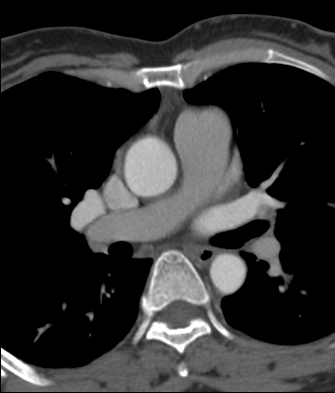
CT angiogram of the chest, axial slice.
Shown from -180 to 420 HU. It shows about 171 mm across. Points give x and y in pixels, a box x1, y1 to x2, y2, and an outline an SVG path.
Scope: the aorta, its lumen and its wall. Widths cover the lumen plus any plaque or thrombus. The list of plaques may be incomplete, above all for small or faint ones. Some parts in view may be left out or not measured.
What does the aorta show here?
Proximal ascending aorta outline M147 136L158 138L171 150L176 163V176L163 193L135 195L132 193L124 173V160L127 151L138 140Z: no aneurysm, dissection or stenosis, measuring 31 by 27 mm. Contrast-filled lumen: about 250 HU.
Descending thoracic aorta outline M219 254L234 255L243 262L244 278L232 292H221L216 287V257Z: single lumen, without aneurysm or stenosis, about 15 mm wide, cut at a slant.